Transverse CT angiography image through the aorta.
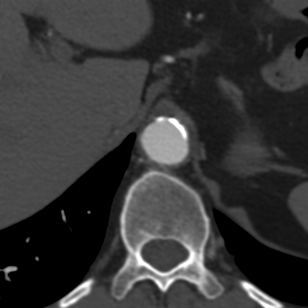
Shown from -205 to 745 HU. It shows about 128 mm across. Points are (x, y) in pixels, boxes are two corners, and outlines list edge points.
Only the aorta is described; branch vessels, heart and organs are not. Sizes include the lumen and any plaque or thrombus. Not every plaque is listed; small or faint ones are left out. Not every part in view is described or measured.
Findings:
Aorta (138, 113)-(190, 166): not aneurysmal, dissected or narrowed, about 22 mm across. Contrast-filled lumen: outline (154, 120) (157, 123) (167, 121) (179, 132) (183, 141) (188, 141) (188, 153) (177, 164) (161, 166) (149, 159) (141, 146) (139, 138) (144, 128), near 410 HU. Wall calcification: (174, 121), along the left anterior wall.
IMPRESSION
No aneurysm, dissection or stenosis here. Atherosclerosis, with aortic wall calcification.